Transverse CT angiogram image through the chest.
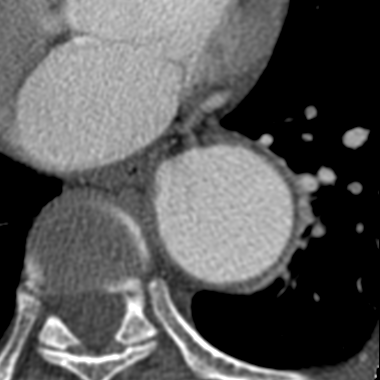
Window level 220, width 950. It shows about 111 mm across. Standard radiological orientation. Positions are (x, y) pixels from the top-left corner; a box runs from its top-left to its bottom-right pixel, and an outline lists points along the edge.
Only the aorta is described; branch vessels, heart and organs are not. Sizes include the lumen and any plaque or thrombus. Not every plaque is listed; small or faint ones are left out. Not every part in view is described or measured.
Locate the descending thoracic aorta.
(152, 145)-(291, 282).
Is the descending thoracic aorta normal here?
Aneurysmal.
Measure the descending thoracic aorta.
Diameter about 40 mm.
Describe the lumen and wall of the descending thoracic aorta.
Contrast-filled lumen: about 410 HU.